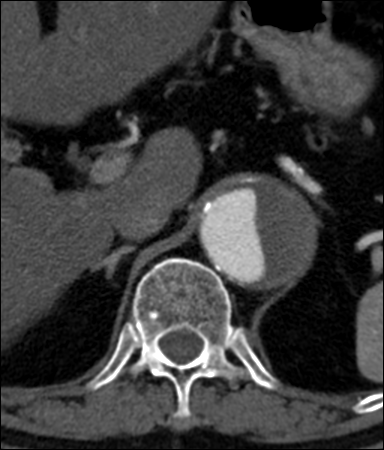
CT angiogram of the aorta, axial slice.
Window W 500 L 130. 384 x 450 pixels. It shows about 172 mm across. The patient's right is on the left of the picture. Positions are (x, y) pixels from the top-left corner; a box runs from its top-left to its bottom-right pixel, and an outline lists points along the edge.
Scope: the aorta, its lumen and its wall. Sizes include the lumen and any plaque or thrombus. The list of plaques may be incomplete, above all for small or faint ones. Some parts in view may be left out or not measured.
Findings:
Aorta (201, 177)-(311, 288): aneurysm, diameter about 50 mm. Lumen: outline (242, 189) (249, 189) (254, 195) (252, 220) (263, 258) (261, 274) (249, 281) (219, 269) (219, 266) (213, 263) (201, 233) (210, 203) (217, 197), on the right side. Non-calcified wall material: outline (256, 179) (278, 183) (293, 192) (311, 222) (311, 246) (303, 265) (287, 281) (269, 288) (240, 287) (218, 274) (222, 270) (249, 282) (263, 273) (264, 258) (255, 231) (255, 195) (249, 188) (225, 192) (236, 183), on the left side. Wall calcification: (208, 205), along the right anterior wall; (218, 267), along the right posterior wall.
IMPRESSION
Aneurysm of the aorta. Calcified and non-calcified wall material.